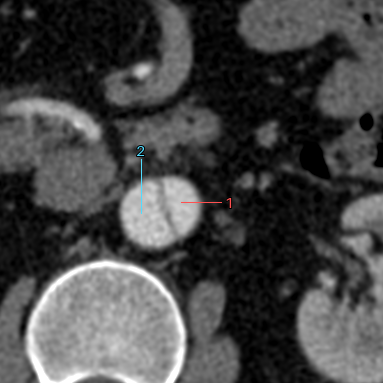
Axial CT angiography image of the abdomen.
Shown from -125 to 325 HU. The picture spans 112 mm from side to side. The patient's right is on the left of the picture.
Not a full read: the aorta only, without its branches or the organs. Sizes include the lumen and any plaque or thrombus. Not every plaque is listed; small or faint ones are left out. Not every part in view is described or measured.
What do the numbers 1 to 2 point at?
1. True lumen of the abdominal aorta.
2. False lumen of the abdominal aorta.
Dissection of the abdominal aorta.